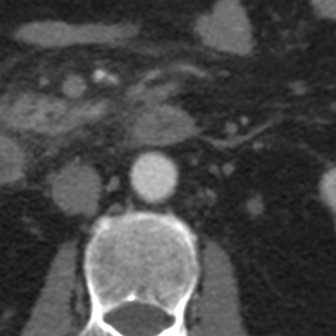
CT angiogram of the abdomen, axial slice.
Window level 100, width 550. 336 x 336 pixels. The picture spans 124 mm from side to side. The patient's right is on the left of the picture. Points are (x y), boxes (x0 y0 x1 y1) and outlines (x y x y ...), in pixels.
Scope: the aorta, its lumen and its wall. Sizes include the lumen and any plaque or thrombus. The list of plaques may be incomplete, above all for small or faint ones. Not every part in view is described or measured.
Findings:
Abdominal aorta (133 156 174 198): not aneurysmal, dissected or narrowed, 16 x 15 mm.
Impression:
No aneurysm, dissection or stenosis here.